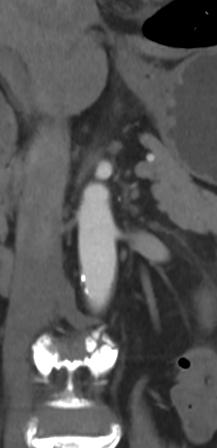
Coronal CT angiogram reformat of the abdominal aorta.
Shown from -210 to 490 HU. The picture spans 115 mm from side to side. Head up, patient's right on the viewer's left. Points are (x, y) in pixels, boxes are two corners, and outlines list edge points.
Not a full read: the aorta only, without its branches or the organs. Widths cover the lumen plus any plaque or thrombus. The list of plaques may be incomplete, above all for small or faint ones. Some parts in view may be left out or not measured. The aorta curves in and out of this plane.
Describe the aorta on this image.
Abdominal aorta outline (92, 185) (100, 185) (105, 191) (107, 195) (105, 204) (113, 225) (112, 278) (102, 302) (96, 302) (88, 294) (85, 294) (85, 284) (81, 279) (84, 269) (80, 251) (81, 226) (79, 218) (86, 199) (85, 192): no aneurysm, dissection or stenosis, up to about 18 mm wide on this picture. Calcified plaque: (83, 278); (86, 290).